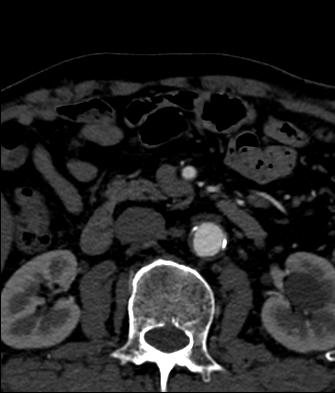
Transverse CT angiography image through the abdomen.
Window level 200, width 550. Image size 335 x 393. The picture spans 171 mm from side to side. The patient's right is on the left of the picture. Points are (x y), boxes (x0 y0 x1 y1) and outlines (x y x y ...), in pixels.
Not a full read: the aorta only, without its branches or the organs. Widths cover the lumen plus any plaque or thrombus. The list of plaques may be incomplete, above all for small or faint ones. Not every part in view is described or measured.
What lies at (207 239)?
Contrast-filled lumen of the abdominal aorta.
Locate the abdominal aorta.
Outline (202 223 214 223 227 237 227 248 217 258 199 256 190 248 189 234 196 225).
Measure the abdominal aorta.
About 20 mm across.
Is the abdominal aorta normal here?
Single lumen, without aneurysm or stenosis.
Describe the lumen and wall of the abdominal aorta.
Contrast-filled lumen: (207 239). Non-calcified wall material: (191 236), on the right side. Calcified plaque: (195 228), on the right anterior side; (224 242), on the left side.